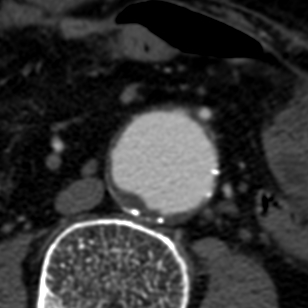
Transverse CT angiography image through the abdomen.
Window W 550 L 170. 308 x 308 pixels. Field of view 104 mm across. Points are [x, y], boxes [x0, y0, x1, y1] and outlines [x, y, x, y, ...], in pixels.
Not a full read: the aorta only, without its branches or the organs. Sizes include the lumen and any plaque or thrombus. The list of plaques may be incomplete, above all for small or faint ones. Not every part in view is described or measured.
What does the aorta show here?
Abdominal aorta [108, 112, 216, 222]: aneurysm, diameter about 37 mm. Non-calcified plaque or thrombus: [130, 200], on the right posterior side; [171, 217], on the posterior side. Wall calcification: [160, 220], along the posterior wall; [214, 171], along the left wall.